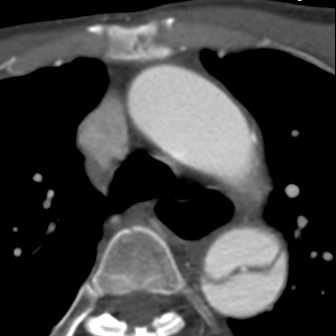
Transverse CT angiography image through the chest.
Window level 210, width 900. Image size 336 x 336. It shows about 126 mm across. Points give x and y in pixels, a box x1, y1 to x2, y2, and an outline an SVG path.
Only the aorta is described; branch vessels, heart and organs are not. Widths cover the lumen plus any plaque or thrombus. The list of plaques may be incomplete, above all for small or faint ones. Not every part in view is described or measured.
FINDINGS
Ascending aorta x1=140 y1=65 x2=257 y2=187: not aneurysmal, dissected or narrowed, about 32 mm wide, cut at a slant.
Descending thoracic aorta x1=201 y1=227 x2=285 y2=315: dissected, with a true and a false lumen, 35 x 31 mm. True lumen: outline M240 227H256L269 233L285 254V262L273 270L269 265L249 267L250 275L238 280L217 281L208 278L204 272V256L211 244L226 231Z, along the anterior wall. False lumen: outline M283 265L285 278L276 297L262 310L249 315L219 312L201 288L204 280L213 284L238 281L251 275L272 272Z, on the posterior side, about 440 HU.
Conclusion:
Dissection of the descending thoracic aorta. The ascending aorta is spared here and on the rest of the scan: Stanford type B.